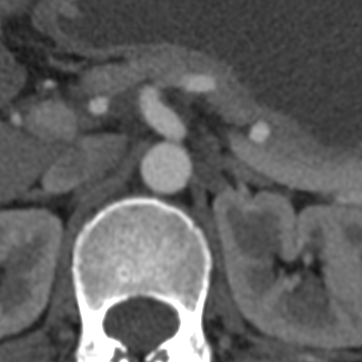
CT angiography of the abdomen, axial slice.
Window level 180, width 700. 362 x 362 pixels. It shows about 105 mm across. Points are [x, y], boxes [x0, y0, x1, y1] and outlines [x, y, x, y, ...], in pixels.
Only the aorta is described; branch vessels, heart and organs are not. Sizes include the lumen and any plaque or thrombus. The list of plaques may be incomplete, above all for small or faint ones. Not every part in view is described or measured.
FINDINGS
Abdominal aorta outline [159, 144, 178, 147, 189, 163, 185, 182, 170, 192, 154, 189, 142, 173, 142, 161]: normal, 14 x 14 mm.
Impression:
Normal aorta here.